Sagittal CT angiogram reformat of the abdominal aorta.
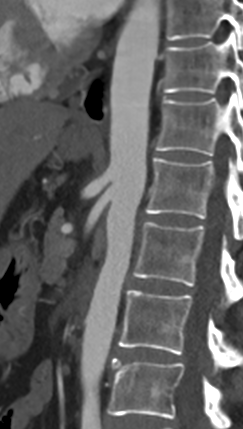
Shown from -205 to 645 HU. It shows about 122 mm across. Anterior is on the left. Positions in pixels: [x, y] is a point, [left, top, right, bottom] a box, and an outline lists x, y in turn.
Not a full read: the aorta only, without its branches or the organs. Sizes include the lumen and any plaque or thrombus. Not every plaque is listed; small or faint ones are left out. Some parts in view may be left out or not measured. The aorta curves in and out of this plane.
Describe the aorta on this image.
Aorta from the descending thoracic part to the abdominal part outline [138, 0, 155, 0, 158, 11, 156, 54, 147, 99, 145, 178, 133, 216, 129, 258, 115, 307, 109, 347, 94, 389, 96, 398, 85, 398, 82, 375, 84, 335, 108, 254, 107, 217, 112, 204, 108, 198, 112, 182, 107, 178, 112, 154, 111, 85, 118, 44]: single lumen, without aneurysm or stenosis, greatest width here about 19 mm.